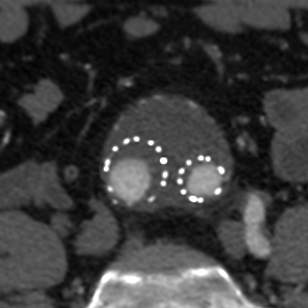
Axial CT angiogram image of the abdomen.
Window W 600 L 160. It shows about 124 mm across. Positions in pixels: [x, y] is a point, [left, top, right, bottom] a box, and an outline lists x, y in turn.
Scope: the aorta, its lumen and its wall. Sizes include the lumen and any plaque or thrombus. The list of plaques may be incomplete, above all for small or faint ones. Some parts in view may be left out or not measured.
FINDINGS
Abdominal aorta [106, 97, 233, 206]: aneurysm, 52 x 44 mm. Patent lumen: [133, 180], on the right posterior side; [204, 177], on the left posterior side. Non-calcified plaque or thrombus: [177, 128]; [207, 200], on the left posterior side. Bright stent struts ring the lumen.
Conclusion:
Aneurysm of the abdominal aorta. Non-calcified plaque or thrombus.